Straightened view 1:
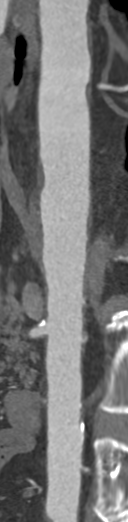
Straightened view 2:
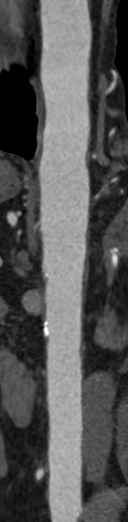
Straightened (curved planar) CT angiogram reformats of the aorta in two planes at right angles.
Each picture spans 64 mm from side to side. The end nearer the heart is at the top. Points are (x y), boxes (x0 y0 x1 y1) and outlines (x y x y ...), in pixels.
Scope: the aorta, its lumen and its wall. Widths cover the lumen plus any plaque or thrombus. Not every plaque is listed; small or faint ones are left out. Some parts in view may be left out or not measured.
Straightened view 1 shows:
Aorta from the descending thoracic part to the abdominal part (38 0 89 521): no aneurysm, dissection or stenosis, up to about 24 mm wide on this picture. Non-calcified plaque or thrombus: (42 181), near 30 HU. Wall calcification: (43 323); (82 426).
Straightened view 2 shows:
Aorta from the descending thoracic part to the abdominal part (39 0 90 521): not aneurysmal, dissected or narrowed, greatest width here about 24 mm. Non-calcified plaque or thrombus: (43 114). Wall calcification: (46 330).
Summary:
No aneurysm, dissection or stenosis here. Atherosclerosis, with calcified and non-calcified wall material.